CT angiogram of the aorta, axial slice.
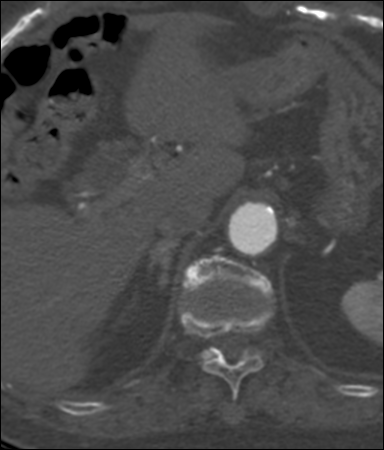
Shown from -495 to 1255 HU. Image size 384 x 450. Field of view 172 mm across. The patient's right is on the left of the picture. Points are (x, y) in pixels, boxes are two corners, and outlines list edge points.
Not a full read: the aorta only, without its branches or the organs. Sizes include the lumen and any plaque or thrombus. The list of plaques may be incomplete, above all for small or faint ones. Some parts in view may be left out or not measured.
Findings:
Aorta (228, 203)-(276, 254): no aneurysm, dissection or stenosis, measuring 24 by 22 mm. Lumen: about 710 HU. Calcified plaque: (270, 210), on the left anterior side.
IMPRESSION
No aneurysm, dissection or stenosis here. Calcified plaque.